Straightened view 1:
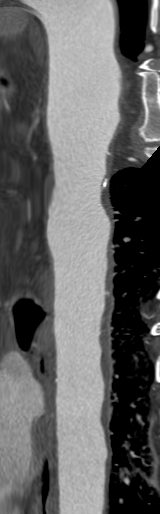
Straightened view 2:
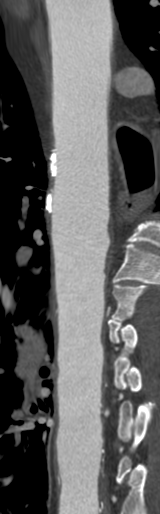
Straightened (curved planar) CT angiogram reformats of the aorta in two planes at right angles.
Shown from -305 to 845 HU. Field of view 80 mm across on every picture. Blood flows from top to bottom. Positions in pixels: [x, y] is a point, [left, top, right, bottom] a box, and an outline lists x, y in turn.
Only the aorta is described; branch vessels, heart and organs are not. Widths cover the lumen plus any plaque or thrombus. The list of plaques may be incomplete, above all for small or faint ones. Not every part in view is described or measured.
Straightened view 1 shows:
Aorta from the ascending part to the descending thoracic part [26, 0, 121, 513]: borderline in width in the ascending part, below aneurysm size; no dissection or stenosis, up to about 36 mm wide on this picture. Non-calcified wall material: [102, 338]; outline [103, 351, 107, 353, 105, 376, 102, 375, 100, 366, 100, 356]; outline [101, 192, 107, 195, 111, 209, 108, 215, 100, 203]. Calcified plaque: [104, 184].
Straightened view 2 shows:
Aorta from the ascending part to the descending thoracic part [44, 0, 112, 513]: no aneurysm, dissection or stenosis, greatest width here about 30 mm. Calcified plaque: [49, 199]; [53, 156].
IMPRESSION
Borderline calibre of the proximal ascending aorta. Atherosclerosis, with calcified and non-calcified wall material.